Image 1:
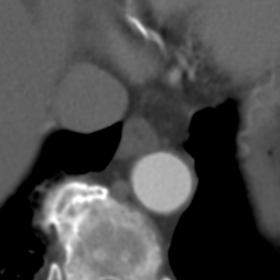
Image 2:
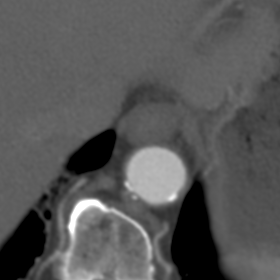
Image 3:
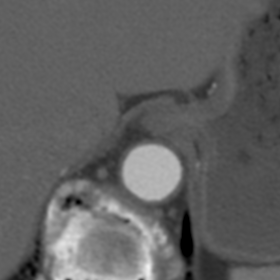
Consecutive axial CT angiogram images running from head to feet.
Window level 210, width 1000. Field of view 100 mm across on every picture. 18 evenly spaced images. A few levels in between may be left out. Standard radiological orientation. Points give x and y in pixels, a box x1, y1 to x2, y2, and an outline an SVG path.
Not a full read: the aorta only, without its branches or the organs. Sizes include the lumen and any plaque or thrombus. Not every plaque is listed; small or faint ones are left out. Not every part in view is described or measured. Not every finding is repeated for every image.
Image 3. Aorta x1=120 y1=142 x2=185 y2=206: single lumen, without aneurysm or stenosis, about 24 mm across.
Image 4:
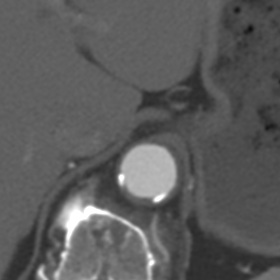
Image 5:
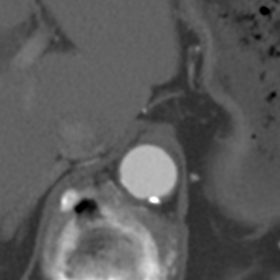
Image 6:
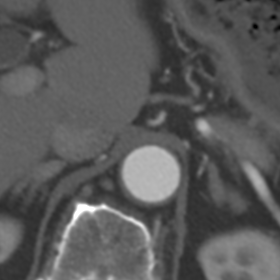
Image 6. Aorta x1=122 y1=146 x2=179 y2=203: single lumen, without aneurysm or stenosis, measuring 21 by 21 mm.
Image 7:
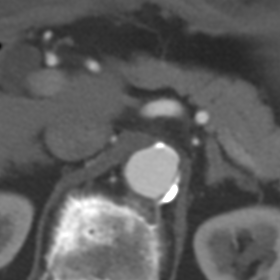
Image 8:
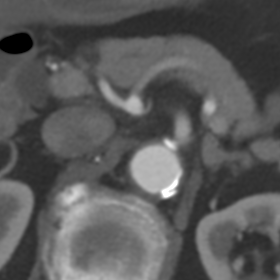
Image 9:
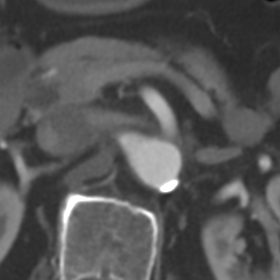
Image 9. Abdominal aorta x1=128 y1=136 x2=181 y2=193: not aneurysmal, dissected or narrowed, about 17 mm wide, cut at a slant. Wall calcification: (x=169, y=187), along the left posterior wall.
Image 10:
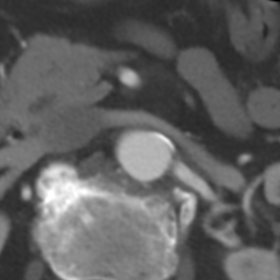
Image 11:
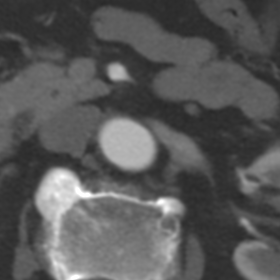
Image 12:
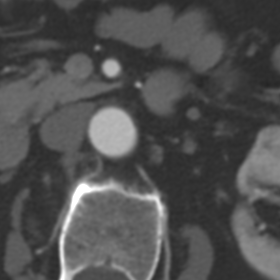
Image 11. Abdominal aorta x1=100 y1=118 x2=155 y2=169: single lumen, without aneurysm or stenosis, about 17 mm wide, cut at a slant.
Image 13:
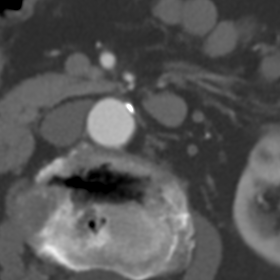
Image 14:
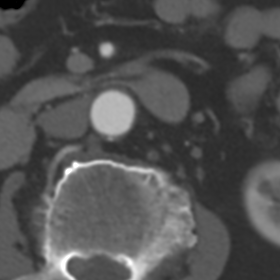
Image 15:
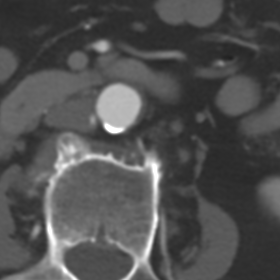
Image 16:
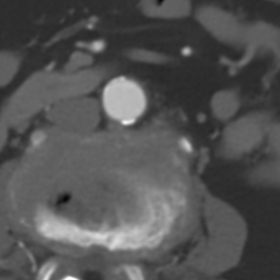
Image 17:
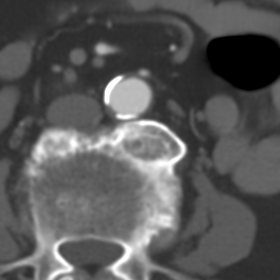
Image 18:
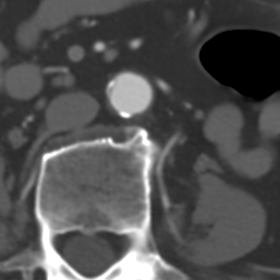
Image 16. Abdominal aorta x1=101 y1=76 x2=147 y2=124: single lumen, without aneurysm or stenosis, measuring 18 by 17 mm. Lumen: (x=124, y=100). Wall calcification: (x=125, y=122), along the posterior wall.
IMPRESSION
No aneurysm, dissection or stenosis on these images. Atherosclerosis, with calcified and non-calcified wall material.